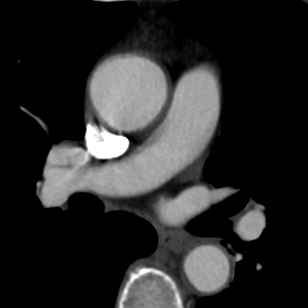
Axial CT angiogram image of the chest.
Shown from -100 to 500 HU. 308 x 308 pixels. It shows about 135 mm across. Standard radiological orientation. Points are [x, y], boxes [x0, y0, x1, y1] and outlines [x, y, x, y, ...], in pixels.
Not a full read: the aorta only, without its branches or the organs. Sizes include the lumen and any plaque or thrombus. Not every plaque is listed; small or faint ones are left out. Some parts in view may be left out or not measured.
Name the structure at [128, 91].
Contrast-filled lumen of the proximal ascending aorta.
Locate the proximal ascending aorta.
[91, 58, 164, 129].
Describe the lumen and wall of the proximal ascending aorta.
Contrast-filled lumen: near 300 HU.
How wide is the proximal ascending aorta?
Diameter about 32 mm.
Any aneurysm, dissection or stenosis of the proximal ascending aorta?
Single lumen, without aneurysm or stenosis.
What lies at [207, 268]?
Contrast-filled lumen of the descending aorta.
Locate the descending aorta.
[182, 243, 232, 292].
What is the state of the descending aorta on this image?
Not aneurysmal, dissected or narrowed.
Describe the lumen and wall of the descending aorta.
Contrast-filled lumen: outline [202, 246, 218, 249, 227, 260, 225, 280, 215, 289, 199, 289, 190, 280, 185, 269, 187, 258].
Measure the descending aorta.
23 x 22 mm.